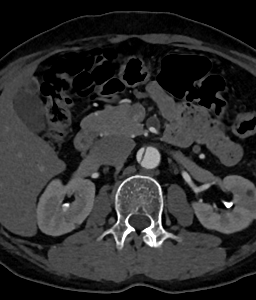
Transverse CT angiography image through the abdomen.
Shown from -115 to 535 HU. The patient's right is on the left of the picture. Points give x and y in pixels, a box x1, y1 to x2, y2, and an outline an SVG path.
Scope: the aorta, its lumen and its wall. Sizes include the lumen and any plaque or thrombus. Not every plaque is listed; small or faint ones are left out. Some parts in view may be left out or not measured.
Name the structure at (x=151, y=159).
False lumen of the abdominal aorta.
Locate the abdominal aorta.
Outline M148 146L157 149L160 159L155 167L145 169L138 162L136 155L139 149Z.
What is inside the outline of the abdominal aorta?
True lumen: outline M142 147L146 150L142 154L144 158L143 163L141 164L138 162L136 155L138 150Z, on the right side. False lumen: outline M148 146L157 149L160 159L155 167L145 169L143 164Z, along the left wall, near 310 HU.
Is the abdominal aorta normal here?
Dissection, with two lumens.